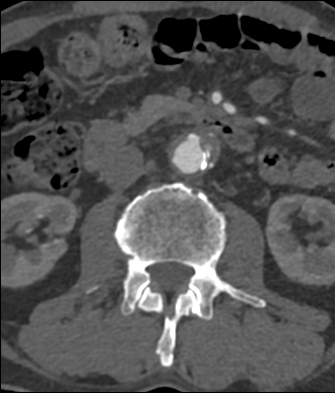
Transverse CT angiography image through the abdomen.
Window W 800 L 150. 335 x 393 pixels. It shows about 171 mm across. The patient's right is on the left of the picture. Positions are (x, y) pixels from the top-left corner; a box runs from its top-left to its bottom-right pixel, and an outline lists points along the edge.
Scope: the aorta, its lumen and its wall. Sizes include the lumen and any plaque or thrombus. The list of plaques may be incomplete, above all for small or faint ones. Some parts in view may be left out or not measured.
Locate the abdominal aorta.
(170, 130)-(219, 175).
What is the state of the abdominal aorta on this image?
Luminal narrowing.
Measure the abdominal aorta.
Measuring 27 by 23 mm.
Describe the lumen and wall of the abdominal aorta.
Patent lumen: (187, 157), on the right posterior side, taking 40% of the vessel's area, about 320 HU. Non-calcified wall material: outline (184, 132) (186, 140) (171, 153) (170, 147) (174, 140), on the right anterior side; outline (196, 130) (206, 130) (211, 139) (214, 135) (218, 140) (219, 156) (215, 163) (210, 160) (211, 151) (207, 148) (204, 150) (200, 148) (200, 136) (195, 133), on the left anterior side. Wall calcification: (203, 165), along the left posterior wall.